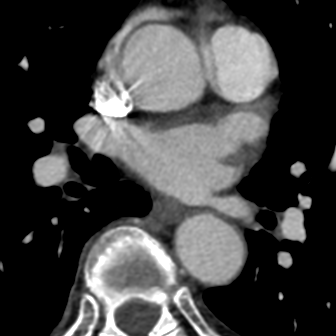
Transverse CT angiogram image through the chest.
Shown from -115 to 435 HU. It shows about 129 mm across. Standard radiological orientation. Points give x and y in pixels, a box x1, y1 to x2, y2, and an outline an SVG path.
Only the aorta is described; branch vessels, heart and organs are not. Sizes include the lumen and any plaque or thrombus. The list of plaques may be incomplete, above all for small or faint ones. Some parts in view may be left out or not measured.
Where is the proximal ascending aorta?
Outline M155 30L174 32L183 37L194 47L199 59L201 92L178 108L143 110L123 88V57L127 46L134 37Z.
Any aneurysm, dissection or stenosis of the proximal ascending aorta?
No aneurysm, dissection or stenosis.
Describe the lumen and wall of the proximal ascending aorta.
Lumen: near 250 HU.
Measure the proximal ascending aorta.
Diameter about 32 mm.
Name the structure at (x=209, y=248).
Lumen of the descending thoracic aorta.
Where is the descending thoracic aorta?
Outline M204 213H210L227 224L241 242V264L228 279L220 282L202 280L193 275L177 254V231L186 219Z.
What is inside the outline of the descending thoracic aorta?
Lumen: about 250 HU.
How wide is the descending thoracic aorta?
Measuring 28 by 23 mm.
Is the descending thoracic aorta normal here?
No aneurysm, dissection or stenosis.